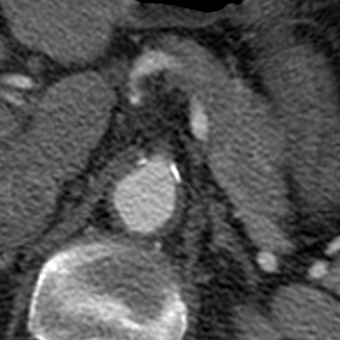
Axial CT angiography image of the abdomen.
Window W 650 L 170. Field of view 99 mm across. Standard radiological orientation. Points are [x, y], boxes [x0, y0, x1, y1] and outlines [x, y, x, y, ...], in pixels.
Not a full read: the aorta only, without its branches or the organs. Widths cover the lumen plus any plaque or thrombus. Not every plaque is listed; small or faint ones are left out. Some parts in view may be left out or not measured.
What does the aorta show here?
Abdominal aorta [114, 158, 179, 230]: not aneurysmal, dissected or narrowed, about 17 mm wide, cut at a slant. Calcified plaque: [143, 161], along the anterior wall; [174, 170], along the left anterior wall.